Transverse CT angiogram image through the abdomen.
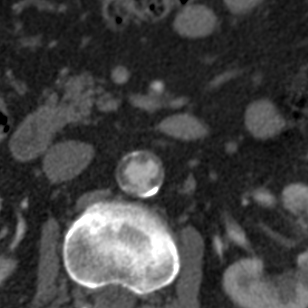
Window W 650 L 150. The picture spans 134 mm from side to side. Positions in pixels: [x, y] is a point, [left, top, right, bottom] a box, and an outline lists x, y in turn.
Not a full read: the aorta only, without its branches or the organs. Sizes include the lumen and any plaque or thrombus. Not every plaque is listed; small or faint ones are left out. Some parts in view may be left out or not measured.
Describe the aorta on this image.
Abdominal aorta outline [133, 153, 151, 154, 160, 164, 162, 183, 152, 196, 129, 195, 119, 185, 119, 164]: single lumen, without aneurysm or stenosis, diameter about 20 mm. Contrast-filled lumen: [139, 174]. Non-calcified plaque or thrombus: outline [133, 153, 152, 156, 145, 162, 133, 158, 123, 171, 128, 184, 119, 184, 119, 164], along the right anterior wall; [154, 182], on the left side. Calcified plaque: [153, 191], along the left posterior wall.